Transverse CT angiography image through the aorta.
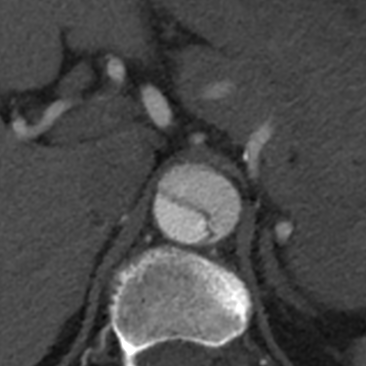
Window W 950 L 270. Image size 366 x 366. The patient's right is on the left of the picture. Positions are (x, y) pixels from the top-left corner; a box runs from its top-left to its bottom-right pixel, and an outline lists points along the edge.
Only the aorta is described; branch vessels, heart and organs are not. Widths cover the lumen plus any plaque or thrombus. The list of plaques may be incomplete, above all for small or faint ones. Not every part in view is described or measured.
Aorta:
Aorta (154, 162)-(240, 244): dissection. True lumen: outline (157, 196) (168, 196) (189, 206) (201, 218) (196, 227) (206, 225) (210, 243) (180, 244) (166, 237) (154, 216), on the right posterior side, about 430 HU. False lumen: outline (182, 164) (210, 167) (224, 176) (238, 193) (238, 220) (233, 229) (217, 241) (213, 240) (213, 233) (223, 229) (221, 216) (209, 223) (208, 212) (194, 210) (182, 200) (158, 194) (158, 181) (165, 172), on the left anterior side, near 330 HU.
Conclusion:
Dissection of the aorta.